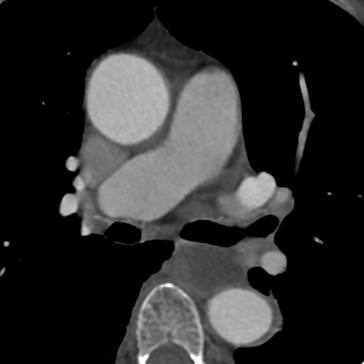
Transverse CT angiography image through the chest.
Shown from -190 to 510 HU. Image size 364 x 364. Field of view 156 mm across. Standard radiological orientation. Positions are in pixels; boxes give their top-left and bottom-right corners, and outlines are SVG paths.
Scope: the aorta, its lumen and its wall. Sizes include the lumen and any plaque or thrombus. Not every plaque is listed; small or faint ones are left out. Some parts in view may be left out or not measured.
FINDINGS
Ascending aorta outline M114 55L134 56L150 64L163 80L168 94V108L161 123L150 134L136 142L122 143L114 140L94 123L89 113V89L94 72L103 61Z: borderline calibre; not dissected or narrowed, measuring 38 by 34 mm. Contrast-filled lumen: near 290 HU.
Descending aorta outline M228 290L249 291L257 296H266L272 302L276 309V327L265 340L234 343L214 327L209 315V304L220 293Z: no aneurysm, dissection or stenosis, short axis about 23 mm (oblique cut). Non-calcified plaque or thrombus: outline M268 298L276 309V327L265 340L257 342L269 329L270 308L266 303Z, along the left wall, about 60 HU.
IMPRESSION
Borderline calibre of the ascending aorta. Atherosclerosis, with non-calcified plaque or thrombus.